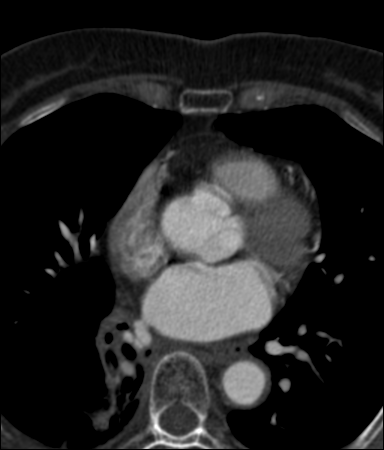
CT angiogram of the chest, axial slice.
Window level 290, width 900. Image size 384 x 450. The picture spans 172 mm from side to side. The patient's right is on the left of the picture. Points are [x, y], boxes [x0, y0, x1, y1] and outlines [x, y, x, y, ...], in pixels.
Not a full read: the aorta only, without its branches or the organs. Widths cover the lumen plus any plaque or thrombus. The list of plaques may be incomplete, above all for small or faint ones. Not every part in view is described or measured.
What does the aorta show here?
Proximal ascending aorta [162, 185, 242, 261]: borderline calibre; not dissected or narrowed, 36 x 33 mm.
Descending thoracic aorta [221, 359, 269, 407]: no aneurysm, dissection or stenosis, measuring 22 by 21 mm. Contrast-filled lumen: outline [238, 362, 254, 363, 264, 375, 261, 392, 249, 404, 235, 402, 225, 392, 225, 372], near 410 HU.